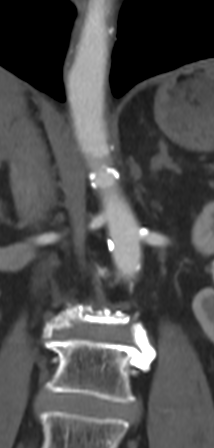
CT angiography of the abdomen, coronal view.
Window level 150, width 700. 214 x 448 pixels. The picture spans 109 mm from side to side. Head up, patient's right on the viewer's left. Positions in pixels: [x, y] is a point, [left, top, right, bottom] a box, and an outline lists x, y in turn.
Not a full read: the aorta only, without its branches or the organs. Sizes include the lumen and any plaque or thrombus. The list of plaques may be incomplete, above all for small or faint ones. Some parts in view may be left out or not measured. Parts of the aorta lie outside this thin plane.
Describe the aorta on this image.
Aorta from the descending thoracic part to the abdominal part outline [91, 0, 115, 1, 105, 60, 108, 72, 103, 78, 110, 139, 104, 141, 104, 155, 97, 156, 74, 140, 65, 93, 69, 64, 65, 61, 77, 41, 85, 1]: not aneurysmal, dissected or narrowed, only partly in this plane. Patent lumen: outline [96, 0, 103, 0, 104, 62, 100, 86, 102, 93, 100, 95, 102, 97, 100, 108, 102, 125, 100, 127, 103, 131, 106, 152, 94, 156, 90, 151, 86, 152, 78, 136, 70, 99, 69, 80, 77, 61, 90, 8]. Non-calcified wall material: outline [86, 14, 88, 16, 82, 31, 76, 61, 69, 74, 69, 94, 66, 95, 65, 72, 69, 64, 67, 60, 71, 54, 71, 46, 77, 41, 81, 20]; [105, 71]; outline [104, 0, 115, 2, 114, 16, 107, 27, 104, 26].
Abdominal aorta outline [109, 197, 116, 197, 116, 201, 124, 205, 134, 225, 142, 230, 137, 242, 137, 261, 140, 265, 137, 271, 124, 272, 121, 270, 114, 252, 108, 249, 106, 240, 112, 235, 110, 223, 106, 219]: no aneurysm, dissection or stenosis, only partly in this plane. Wall calcification: [111, 245]; [142, 231].